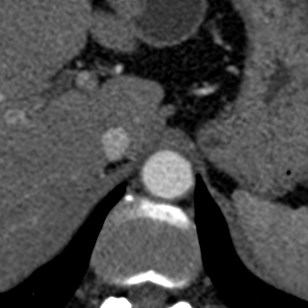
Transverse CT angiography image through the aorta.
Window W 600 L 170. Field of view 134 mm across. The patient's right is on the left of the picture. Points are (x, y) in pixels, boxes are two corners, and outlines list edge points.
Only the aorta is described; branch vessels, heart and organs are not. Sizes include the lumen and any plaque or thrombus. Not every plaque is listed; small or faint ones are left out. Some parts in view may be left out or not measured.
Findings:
Aorta outline (161, 150) (172, 150) (184, 156) (194, 169) (194, 184) (191, 190) (178, 200) (156, 197) (142, 179) (144, 164): not aneurysmal, dissected or narrowed, about 23 mm across. Contrast-filled lumen: near 300 HU.
Impression:
No aneurysm, dissection or stenosis here.